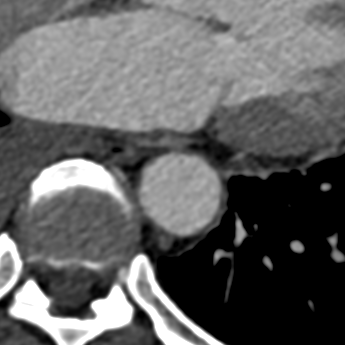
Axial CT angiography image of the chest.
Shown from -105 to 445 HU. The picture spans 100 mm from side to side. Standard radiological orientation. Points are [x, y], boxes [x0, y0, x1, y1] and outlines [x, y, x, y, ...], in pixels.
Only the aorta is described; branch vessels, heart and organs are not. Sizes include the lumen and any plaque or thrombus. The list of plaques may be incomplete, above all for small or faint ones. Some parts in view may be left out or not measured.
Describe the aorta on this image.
Descending thoracic aorta [141, 156, 218, 233]: single lumen, without aneurysm or stenosis, about 23 mm across.